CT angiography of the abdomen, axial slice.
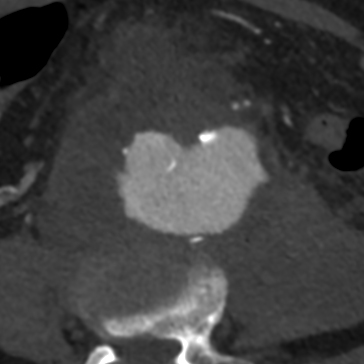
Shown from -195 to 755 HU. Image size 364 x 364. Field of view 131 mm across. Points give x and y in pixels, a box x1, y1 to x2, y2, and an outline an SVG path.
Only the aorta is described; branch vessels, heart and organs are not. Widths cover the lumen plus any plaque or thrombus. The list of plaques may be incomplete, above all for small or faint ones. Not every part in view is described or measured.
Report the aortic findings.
Abdominal aorta outline M138 93L227 94L258 115L277 149L282 183L267 219L243 250L235 254H213L200 247L171 248L159 239L138 233L110 204L95 162L97 128L114 109Z: aneurysm, measuring 69 by 57 mm. Patent lumen: (x=224, y=176), near 330 HU. Non-calcified wall material: outline M134 222L163 233L192 234L194 237L191 242H185V248H171L159 239L138 233L132 227Z, on the posterior side; (x=182, y=115). Wall calcification: (x=173, y=164), along the right wall; (x=196, y=239), along the posterior wall; (x=203, y=137), along the left anterior wall.